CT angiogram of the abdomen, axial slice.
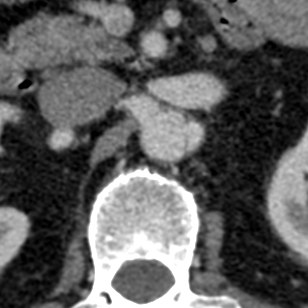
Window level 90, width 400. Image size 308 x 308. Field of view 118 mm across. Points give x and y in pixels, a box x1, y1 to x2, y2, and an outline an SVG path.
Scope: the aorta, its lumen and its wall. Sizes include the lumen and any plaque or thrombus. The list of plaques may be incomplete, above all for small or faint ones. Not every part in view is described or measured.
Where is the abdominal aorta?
Outline M155 109L174 111L194 125V146L180 157L160 159L146 152L142 143V129Z.
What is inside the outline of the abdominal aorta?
True lumen: about 170 HU. False lumen: (x=190, y=132), along the left wall, about 170 HU.
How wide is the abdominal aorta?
Diameter about 20 mm.
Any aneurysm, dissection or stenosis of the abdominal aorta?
Dissected, with a true and a false lumen.